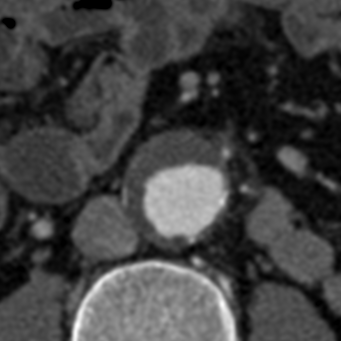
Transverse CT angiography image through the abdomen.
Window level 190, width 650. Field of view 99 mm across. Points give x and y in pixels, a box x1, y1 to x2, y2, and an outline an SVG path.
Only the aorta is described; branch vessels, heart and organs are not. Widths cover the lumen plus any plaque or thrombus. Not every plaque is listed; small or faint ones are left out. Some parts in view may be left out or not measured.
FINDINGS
Abdominal aorta x1=125 y1=135 x2=228 y2=242: aneurysm, about 31 mm across. Lumen: outline M185 165L211 167L223 177L217 213L195 235H162L146 216V183L163 169Z, on the left posterior side, near 310 HU. Non-calcified plaque or thrombus: outline M167 135H186L206 144L224 169L219 172L211 166L185 164L163 168L148 178L142 206L159 233L153 237L134 221L125 177L134 156L146 144Z, on the right anterior side, near 40 HU.
IMPRESSION
Aneurysm of the abdominal aorta. Non-calcified plaque or thrombus.